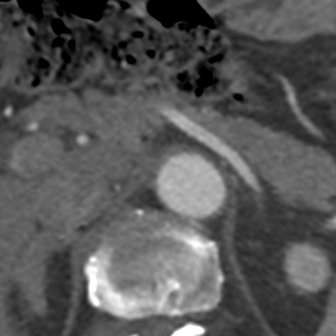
CT angiography of the aorta, axial slice.
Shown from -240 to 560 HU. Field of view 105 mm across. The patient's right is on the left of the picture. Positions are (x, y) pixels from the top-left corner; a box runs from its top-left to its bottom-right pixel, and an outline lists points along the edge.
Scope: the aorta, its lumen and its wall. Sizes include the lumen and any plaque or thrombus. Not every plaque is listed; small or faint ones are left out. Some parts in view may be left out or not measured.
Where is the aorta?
Outline (180, 154) (204, 158) (224, 182) (224, 199) (210, 215) (182, 215) (158, 193) (160, 167) (171, 156).
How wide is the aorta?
Measuring 22 by 19 mm.
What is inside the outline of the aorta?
Patent lumen: near 300 HU.
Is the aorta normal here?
Single lumen, without aneurysm or stenosis.